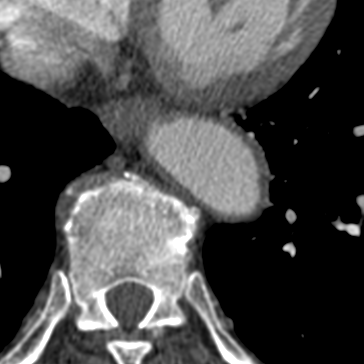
Transverse CT angiography image through the chest.
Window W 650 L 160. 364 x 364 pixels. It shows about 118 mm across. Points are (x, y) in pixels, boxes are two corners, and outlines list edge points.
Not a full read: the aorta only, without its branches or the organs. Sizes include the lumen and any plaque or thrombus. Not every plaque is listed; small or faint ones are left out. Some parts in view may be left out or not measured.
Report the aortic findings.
[{"segment": "descending thoracic aorta", "location": "outline (176, 120) (218, 124) (249, 151) (256, 166) (258, 189) (258, 199) (249, 212) (222, 212) (214, 208) (183, 185) (149, 151) (151, 131)", "finding": "single lumen, without aneurysm or stenosis", "size": "seen along its length, about 23 mm in width"}]